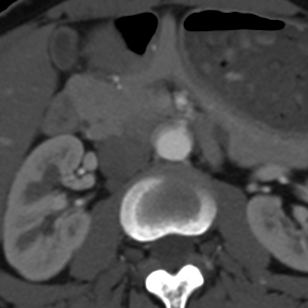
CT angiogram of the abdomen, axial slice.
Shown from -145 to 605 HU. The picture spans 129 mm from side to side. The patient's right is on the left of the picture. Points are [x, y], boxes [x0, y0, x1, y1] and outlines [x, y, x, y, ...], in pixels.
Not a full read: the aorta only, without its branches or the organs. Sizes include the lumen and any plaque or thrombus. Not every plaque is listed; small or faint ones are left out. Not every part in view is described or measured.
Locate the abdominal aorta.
[157, 129, 190, 160].
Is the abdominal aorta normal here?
Single lumen, without aneurysm or stenosis.
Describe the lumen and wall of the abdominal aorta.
Lumen: near 340 HU.
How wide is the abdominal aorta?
About 14 mm across.